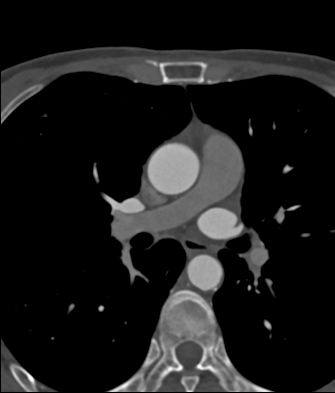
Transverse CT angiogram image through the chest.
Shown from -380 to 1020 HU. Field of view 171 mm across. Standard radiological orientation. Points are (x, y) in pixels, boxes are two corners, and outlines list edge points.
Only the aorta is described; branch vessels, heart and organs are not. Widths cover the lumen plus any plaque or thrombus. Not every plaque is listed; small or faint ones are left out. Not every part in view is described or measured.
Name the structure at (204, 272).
Lumen of the descending aorta.
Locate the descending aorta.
(189, 255)-(220, 289).
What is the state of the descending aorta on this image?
No aneurysm, dissection or stenosis.
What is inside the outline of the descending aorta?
Lumen: about 520 HU.
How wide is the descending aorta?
19 x 16 mm.